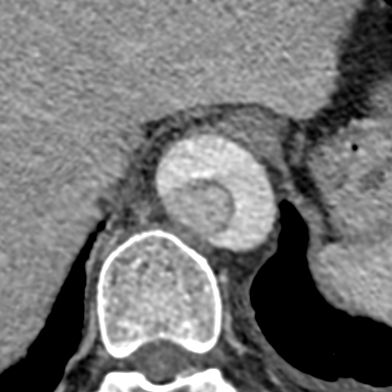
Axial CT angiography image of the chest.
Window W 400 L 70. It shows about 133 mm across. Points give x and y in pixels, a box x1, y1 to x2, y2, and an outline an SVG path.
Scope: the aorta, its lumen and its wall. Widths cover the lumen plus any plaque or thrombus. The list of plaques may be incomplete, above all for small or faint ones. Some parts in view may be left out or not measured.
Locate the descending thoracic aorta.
x1=157 y1=134 x2=275 y2=248.
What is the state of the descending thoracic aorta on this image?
Dissection, with two lumens.
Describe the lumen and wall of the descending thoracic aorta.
True lumen: outline M209 187L227 194L223 206L228 209L225 221L217 220L211 232L201 234L183 224L163 202V196L173 190L187 189L192 193Z, on the right posterior side. False lumen: (x=233, y=169), about 180 HU.
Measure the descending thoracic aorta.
Short axis about 33 mm (oblique cut).